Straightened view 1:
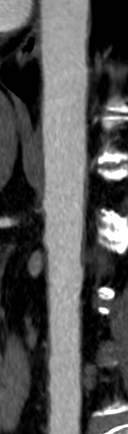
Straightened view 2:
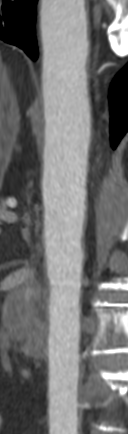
CT angiogram: the aorta straightened along its center line, two perpendicular views.
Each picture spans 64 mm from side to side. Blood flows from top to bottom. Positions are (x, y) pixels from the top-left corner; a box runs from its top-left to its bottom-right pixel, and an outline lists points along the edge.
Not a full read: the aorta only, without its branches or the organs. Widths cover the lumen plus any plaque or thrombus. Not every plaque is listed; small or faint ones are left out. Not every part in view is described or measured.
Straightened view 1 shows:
Aorta from the descending thoracic part to the abdominal part outline (42, 0) (87, 0) (88, 3) (84, 41) (86, 155) (79, 255) (82, 276) (78, 298) (78, 433) (48, 433) (51, 400) (47, 381) (51, 343) (46, 214) (42, 207) (45, 186): no aneurysm, dissection or stenosis, up to about 22 mm wide on this picture.
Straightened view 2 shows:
Aorta from the descending thoracic part to the abdominal part outline (42, 0) (84, 0) (88, 42) (84, 68) (90, 123) (84, 186) (86, 195) (83, 203) (85, 210) (80, 236) (83, 257) (78, 298) (79, 433) (50, 433) (49, 426) (47, 339) (50, 325) (50, 286) (43, 237) (45, 208) (42, 178) (45, 107) (42, 80): not aneurysmal, dissected or narrowed, greatest width here about 22 mm.
Conclusion:
No aneurysm, dissection or stenosis here.